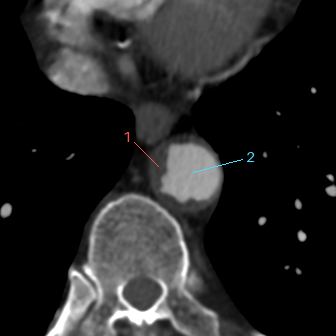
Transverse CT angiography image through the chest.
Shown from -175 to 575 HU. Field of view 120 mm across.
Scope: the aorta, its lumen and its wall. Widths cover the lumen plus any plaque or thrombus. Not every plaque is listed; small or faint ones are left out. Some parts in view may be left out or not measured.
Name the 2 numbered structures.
1. Non-calcified plaque or thrombus in the descending thoracic aorta.
2. Patent lumen of the descending thoracic aorta.
No aneurysm, dissection or stenosis here. Non-calcified plaque or thrombus.